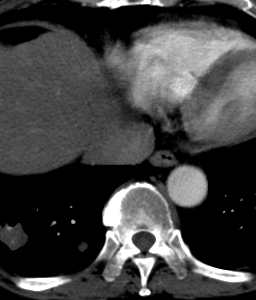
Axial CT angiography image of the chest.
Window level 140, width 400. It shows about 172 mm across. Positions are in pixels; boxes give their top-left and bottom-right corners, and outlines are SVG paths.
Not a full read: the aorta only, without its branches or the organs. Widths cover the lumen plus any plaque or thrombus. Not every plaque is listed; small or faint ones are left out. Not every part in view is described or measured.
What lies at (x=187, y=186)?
Contrast-filled lumen of the descending aorta.
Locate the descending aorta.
Outline M182 167L197 170L204 177V194L199 201L193 204H180L170 196L168 189L169 178L177 169Z.
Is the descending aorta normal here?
No aneurysm, dissection or stenosis.
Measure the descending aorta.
Diameter about 26 mm.
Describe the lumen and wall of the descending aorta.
Contrast-filled lumen: near 210 HU.